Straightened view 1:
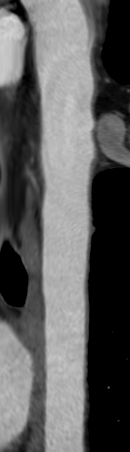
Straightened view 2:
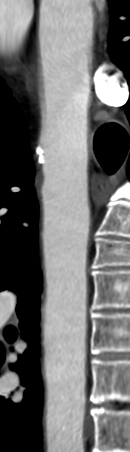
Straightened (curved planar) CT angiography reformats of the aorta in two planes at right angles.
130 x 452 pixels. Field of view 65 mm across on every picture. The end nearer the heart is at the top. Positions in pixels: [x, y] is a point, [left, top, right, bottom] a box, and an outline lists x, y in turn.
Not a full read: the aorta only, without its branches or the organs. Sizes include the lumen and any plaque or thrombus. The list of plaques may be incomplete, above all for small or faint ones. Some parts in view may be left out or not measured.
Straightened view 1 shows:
[{"segment": "aorta from the ascending part to the descending thoracic part", "location": "[30, 0, 96, 451]", "finding": "not aneurysmal, dissected or narrowed", "size": "greatest width here about 27 mm"}]
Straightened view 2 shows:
[{"segment": "aorta from the ascending part to the descending thoracic part", "location": "[32, 0, 96, 451]", "finding": "single lumen, without aneurysm or stenosis", "size": "up to about 27 mm wide on this picture", "wall calcification": "[39, 150]"}]
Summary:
No aneurysm, dissection or stenosis here. Atherosclerosis, with aortic wall calcification.